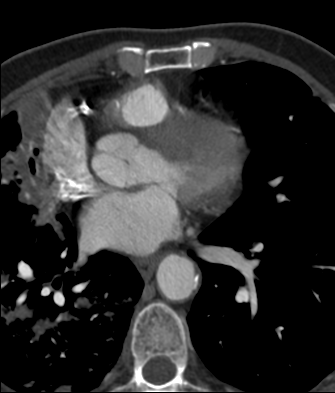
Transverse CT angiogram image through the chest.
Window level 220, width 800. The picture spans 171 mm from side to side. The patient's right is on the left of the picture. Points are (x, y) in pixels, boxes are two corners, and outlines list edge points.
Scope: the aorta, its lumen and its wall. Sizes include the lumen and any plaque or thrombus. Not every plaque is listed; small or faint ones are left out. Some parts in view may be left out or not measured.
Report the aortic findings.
Descending thoracic aorta: outline (168, 255) (184, 257) (198, 270) (197, 288) (190, 295) (181, 299) (168, 298) (157, 282) (157, 270)
- finding: no aneurysm, dissection or stenosis
- size: about 22 mm across
- calcified plaque: (196, 278), along the left wall